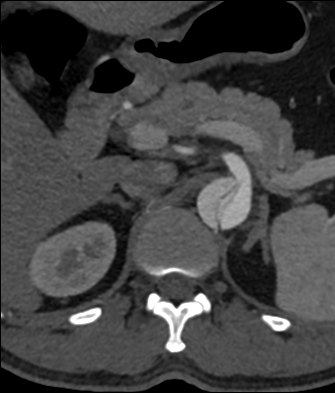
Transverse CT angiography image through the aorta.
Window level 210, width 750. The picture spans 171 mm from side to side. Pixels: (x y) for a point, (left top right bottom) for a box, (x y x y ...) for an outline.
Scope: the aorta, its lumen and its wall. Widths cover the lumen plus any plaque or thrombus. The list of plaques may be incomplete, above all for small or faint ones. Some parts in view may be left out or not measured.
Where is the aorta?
(198 178 251 228).
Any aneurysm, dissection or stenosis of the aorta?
Dissected, with a true and a false lumen.
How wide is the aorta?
29 x 25 mm.
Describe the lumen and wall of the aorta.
True lumen: (233 208), along the left wall, near 320 HU. False lumen: outline (220 178 237 178 238 181 216 200 216 226 211 227 200 215 198 198 208 185), along the right wall, near 260 HU.